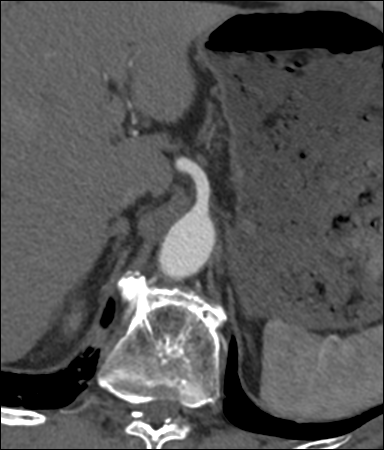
CT angiography of the aorta, axial slice.
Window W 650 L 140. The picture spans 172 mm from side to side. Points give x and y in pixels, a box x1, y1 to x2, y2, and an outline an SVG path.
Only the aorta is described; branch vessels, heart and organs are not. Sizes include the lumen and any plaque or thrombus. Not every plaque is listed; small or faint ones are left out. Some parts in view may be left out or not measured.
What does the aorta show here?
Aorta outline M189 210H195L212 222L215 242L209 257L191 275L174 279L162 272L159 254L164 237L170 228Z: single lumen, without aneurysm or stenosis, about 22 mm wide, cut at a slant.